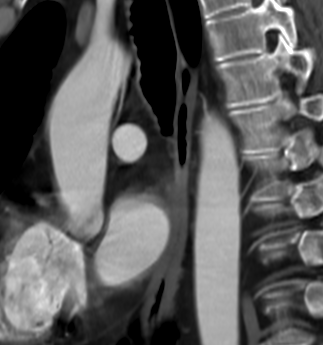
Oblique sagittal (candy-cane) CT angiography reformat of the thoracic aorta.
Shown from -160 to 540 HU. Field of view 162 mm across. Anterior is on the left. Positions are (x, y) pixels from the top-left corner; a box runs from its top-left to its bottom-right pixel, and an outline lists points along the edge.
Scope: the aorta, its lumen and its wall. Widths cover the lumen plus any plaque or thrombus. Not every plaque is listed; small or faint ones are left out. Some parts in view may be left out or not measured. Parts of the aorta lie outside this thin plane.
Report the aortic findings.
Aorta from the ascending part to the arch outline (96, 28) (105, 29) (108, 39) (117, 46) (127, 63) (126, 74) (122, 76) (116, 89) (118, 97) (115, 102) (111, 103) (109, 110) (103, 182) (101, 185) (59, 185) (50, 136) (54, 102) (68, 76) (85, 57): no aneurysm, dissection or stenosis, up to about 28 mm wide on this picture.
Aorta from the descending thoracic part to the diaphragm outline (209, 121) (213, 123) (216, 121) (228, 134) (237, 172) (236, 344) (205, 344) (198, 315) (195, 234) (205, 154) (203, 132) (208, 129): no aneurysm, dissection or stenosis, up to about 22 mm wide on this picture.